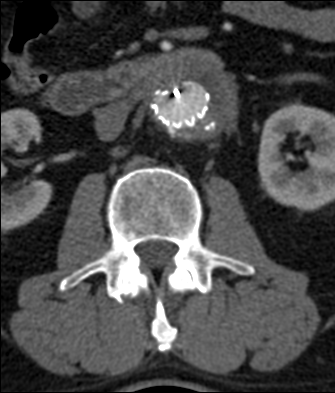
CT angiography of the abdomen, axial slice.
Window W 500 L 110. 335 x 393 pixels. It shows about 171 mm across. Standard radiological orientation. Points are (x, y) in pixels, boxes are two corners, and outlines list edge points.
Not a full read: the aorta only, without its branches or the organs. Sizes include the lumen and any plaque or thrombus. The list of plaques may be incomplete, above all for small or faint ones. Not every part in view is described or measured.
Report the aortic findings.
Abdominal aorta (144, 52)-(226, 137): aneurysm, measuring 47 by 39 mm. Lumen: outline (194, 84) (202, 89) (203, 105) (196, 118) (192, 116) (185, 121) (185, 126) (181, 126) (177, 121) (172, 121) (164, 116) (160, 106) (169, 102) (173, 97) (179, 103) (182, 94) (188, 93) (191, 85), on the posterior side. Non-calcified wall material: (180, 68).